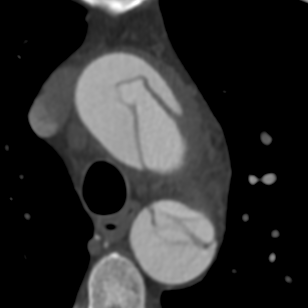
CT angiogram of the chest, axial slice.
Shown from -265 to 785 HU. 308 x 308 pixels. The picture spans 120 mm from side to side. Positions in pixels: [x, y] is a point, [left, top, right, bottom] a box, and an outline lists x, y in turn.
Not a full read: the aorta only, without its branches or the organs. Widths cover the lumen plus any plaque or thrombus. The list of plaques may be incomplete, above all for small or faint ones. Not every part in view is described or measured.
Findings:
Ascending aorta [75, 57, 182, 171]: dissected, with a true and a false lumen, short axis about 35 mm (oblique cut). True lumen: [160, 144], on the left posterior side. False lumen: [101, 108], on the right anterior side, near 420 HU.
Descending thoracic aorta [132, 201, 213, 282]: dissection, 34 x 31 mm. True lumen: [177, 225], on the left anterior side. False lumen: outline [146, 208, 151, 215, 151, 223, 168, 239, 189, 242, 192, 246, 204, 249, 213, 247, 208, 265, 198, 275, 182, 282, 164, 282, 152, 277, 140, 265, 132, 246, 132, 227], along the right posterior wall, about 410 HU.
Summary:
Dissection of the ascending aorta and descending thoracic aorta. The ascending aorta is involved: Stanford type A.